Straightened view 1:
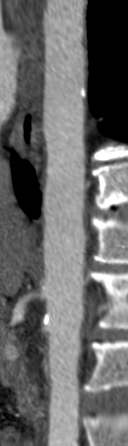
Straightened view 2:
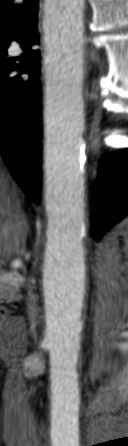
Straightened (curved planar) CT angiogram reformats of the aorta in two planes at right angles.
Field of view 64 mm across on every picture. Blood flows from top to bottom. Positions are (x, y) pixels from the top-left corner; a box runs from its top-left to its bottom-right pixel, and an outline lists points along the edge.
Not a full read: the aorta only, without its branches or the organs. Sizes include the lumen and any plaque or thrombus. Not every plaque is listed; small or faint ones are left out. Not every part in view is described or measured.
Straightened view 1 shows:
Aorta from the descending thoracic part to the abdominal part (42, 0)-(85, 445): single lumen, without aneurysm or stenosis, up to about 20 mm wide on this picture. Wall calcification: (47, 319); (82, 92).
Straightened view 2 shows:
Aorta from the descending thoracic part to the abdominal part (43, 0)-(87, 445): single lumen, without aneurysm or stenosis, up to about 20 mm wide on this picture. Wall calcification: (82, 158).
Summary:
No aneurysm, dissection or stenosis here. Atherosclerosis, with calcified plaque.